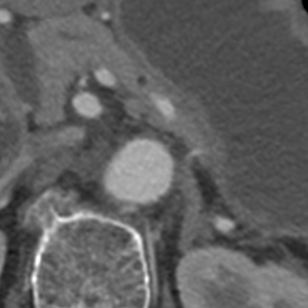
Transverse CT angiogram image through the aorta.
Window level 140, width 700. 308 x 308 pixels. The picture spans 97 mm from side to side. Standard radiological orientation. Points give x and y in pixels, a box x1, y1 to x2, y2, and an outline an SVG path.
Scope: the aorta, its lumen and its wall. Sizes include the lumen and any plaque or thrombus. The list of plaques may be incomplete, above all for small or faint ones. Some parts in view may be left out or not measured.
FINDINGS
Aorta outline M135 141L155 143L170 160L166 188L149 199L120 197L109 188L113 165Z: no aneurysm, dissection or stenosis, measuring 20 by 18 mm. Lumen: about 250 HU.
IMPRESSION
No aneurysm, dissection or stenosis here.